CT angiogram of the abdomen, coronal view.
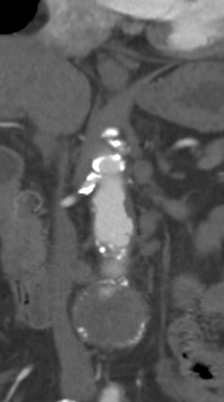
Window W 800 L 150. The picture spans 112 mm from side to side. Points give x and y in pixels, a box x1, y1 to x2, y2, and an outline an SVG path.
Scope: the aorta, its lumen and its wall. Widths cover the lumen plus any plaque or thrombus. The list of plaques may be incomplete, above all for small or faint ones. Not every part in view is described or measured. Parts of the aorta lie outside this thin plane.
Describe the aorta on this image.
Abdominal aorta outline M101 153H122L125 161V170L117 176L126 183L120 186L132 208L137 237L133 248L105 252L91 248L98 246L88 211L95 197L81 193L95 186L87 184L86 177L94 172L92 162Z: no aneurysm, dissection or stenosis, up to about 20 mm wide on this picture. Lumen: (x=113, y=225), near 320 HU. Non-calcified wall material: (x=93, y=212); (x=129, y=211); (x=130, y=245). Wall calcification: (x=89, y=190); (x=102, y=249); (x=116, y=157).
Abdominal aorta outline M126 249L134 250L121 263L122 276L135 281L139 308L147 311L141 314L152 318L149 332L138 344L97 346L75 322L77 301L89 287L110 280L106 267L116 257L99 253Z: aneurysmal dilatation, cut off-center by this plane. Lumen: (x=106, y=291); outline M117 257L119 259L117 262L121 263L122 268L119 274L113 276L106 272V267Z. Non-calcified wall material: outline M103 281L112 286L137 289L141 297L142 332L126 346H97L89 338L92 329L78 322L79 297L89 301L87 293L90 288Z.